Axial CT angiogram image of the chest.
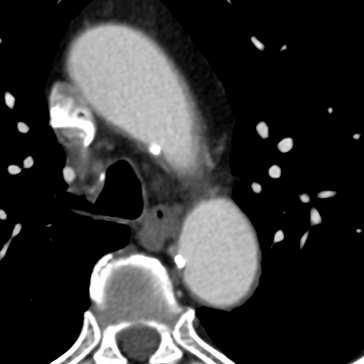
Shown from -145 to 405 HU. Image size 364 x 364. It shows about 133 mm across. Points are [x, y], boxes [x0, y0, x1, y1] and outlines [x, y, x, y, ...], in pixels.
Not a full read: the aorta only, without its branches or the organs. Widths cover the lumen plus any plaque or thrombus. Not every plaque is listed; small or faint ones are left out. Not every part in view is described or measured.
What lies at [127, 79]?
Patent lumen of the ascending aorta.
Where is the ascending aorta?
[73, 28, 189, 160].
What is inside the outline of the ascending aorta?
Patent lumen: near 260 HU. Wall calcification: [155, 149].
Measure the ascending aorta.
Cut lengthwise, about 30 mm wide.
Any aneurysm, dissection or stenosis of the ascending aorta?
Not aneurysmal, dissected or narrowed.
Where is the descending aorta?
[175, 200, 255, 303].
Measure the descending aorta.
About 28 mm wide, cut at a slant.
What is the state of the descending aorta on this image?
Not aneurysmal, dissected or narrowed.
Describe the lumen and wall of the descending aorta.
Patent lumen: about 260 HU. Wall calcification: [179, 260], along the right wall.